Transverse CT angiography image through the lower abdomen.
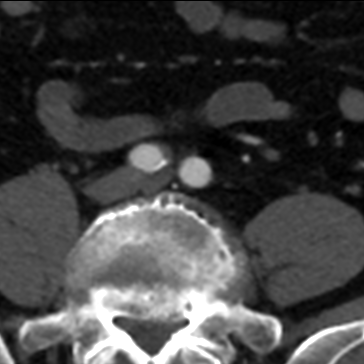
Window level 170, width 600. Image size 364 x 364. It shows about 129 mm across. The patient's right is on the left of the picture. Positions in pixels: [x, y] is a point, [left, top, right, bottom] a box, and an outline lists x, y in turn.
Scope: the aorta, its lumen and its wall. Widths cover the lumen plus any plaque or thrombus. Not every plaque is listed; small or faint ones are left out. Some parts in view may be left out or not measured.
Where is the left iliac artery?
[179, 157, 210, 185].
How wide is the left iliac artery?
Short axis about 10 mm (oblique cut).
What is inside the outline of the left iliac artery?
Lumen: near 270 HU.
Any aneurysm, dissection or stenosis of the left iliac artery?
Single lumen, without aneurysm or stenosis.